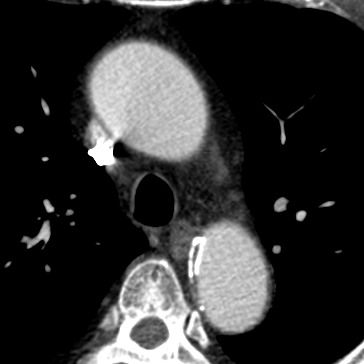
Axial CT angiography image of the chest.
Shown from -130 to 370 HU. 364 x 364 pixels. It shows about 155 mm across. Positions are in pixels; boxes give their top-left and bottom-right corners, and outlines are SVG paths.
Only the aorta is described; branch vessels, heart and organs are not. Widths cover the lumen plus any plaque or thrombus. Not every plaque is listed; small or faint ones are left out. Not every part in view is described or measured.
Findings:
Ascending aorta outline M125 43H149L173 54L198 84L203 95L206 122L200 143L188 156L168 159L149 154L131 146L124 138H111L103 129L93 109L90 80L98 62L108 52Z: mildly dilated, about 43 mm wide, cut at a slant. Lumen: about 250 HU.
Descending thoracic aorta outline M223 223L237 224L247 234L260 253L266 270V299L260 316L242 331H223L209 320L199 307V281L190 275L191 242L214 224Z: mildly dilated, short axis about 32 mm (oblique cut). Lumen: about 240 HU. Calcified plaque: (x=196, y=240), on the right anterior side; (x=202, y=308), along the right posterior wall.
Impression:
Mild dilatation of the ascending aorta and descending thoracic aorta. Atherosclerosis, with aortic wall calcification.